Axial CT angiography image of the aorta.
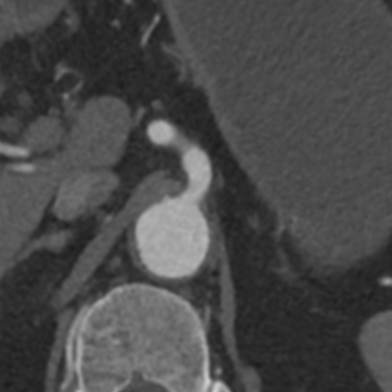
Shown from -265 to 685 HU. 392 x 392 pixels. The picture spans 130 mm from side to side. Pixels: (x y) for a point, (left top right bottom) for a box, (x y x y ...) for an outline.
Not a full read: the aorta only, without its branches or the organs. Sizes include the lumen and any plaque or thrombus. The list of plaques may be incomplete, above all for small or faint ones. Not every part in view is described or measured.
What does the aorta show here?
Aorta: outline (179 194 194 194 199 199 199 209 207 225 205 256 191 274 175 278 148 276 130 258 130 229 153 204)
- finding: not aneurysmal, dissected or narrowed
- size: about 28 mm across
- lumen: near 360 HU
- non-calcified plaque or thrombus: outline (130 232 135 233 146 272 130 258), along the right posterior wall, near 50 HU